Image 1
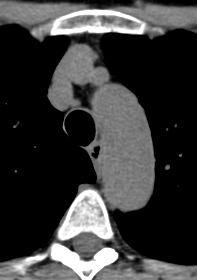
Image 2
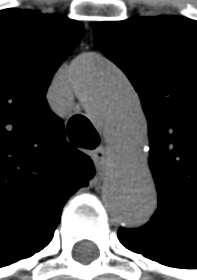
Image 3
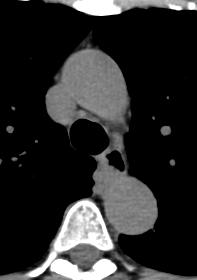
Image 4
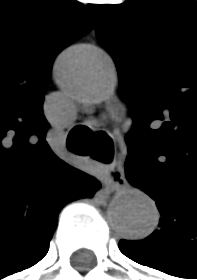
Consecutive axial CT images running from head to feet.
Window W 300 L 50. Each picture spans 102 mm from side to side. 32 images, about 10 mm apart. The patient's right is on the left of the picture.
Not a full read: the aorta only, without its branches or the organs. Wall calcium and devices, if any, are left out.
Images 1 to 4: ascending aorta, aortic arch and descending aorta.
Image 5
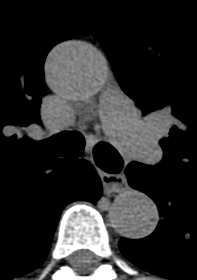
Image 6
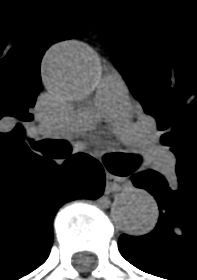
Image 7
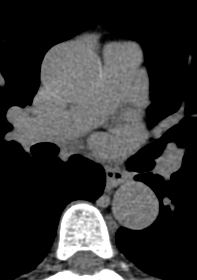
Images 5-7 pass through the ascending aorta and descending aorta.
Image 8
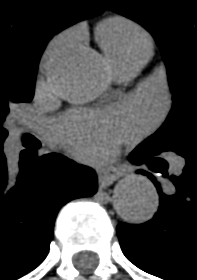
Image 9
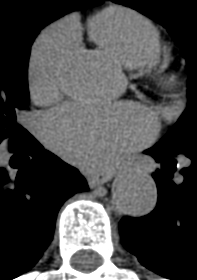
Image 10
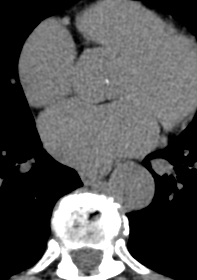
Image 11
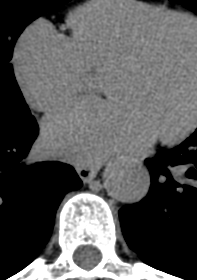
Images 8-11 pass through the proximal ascending aorta and descending aorta.
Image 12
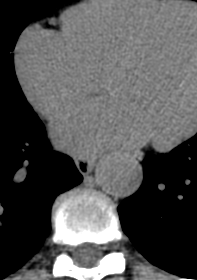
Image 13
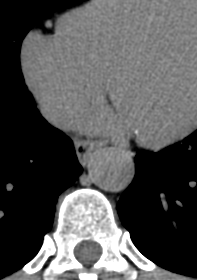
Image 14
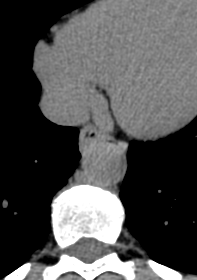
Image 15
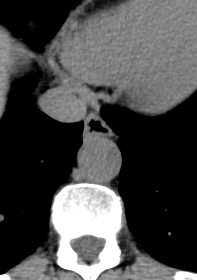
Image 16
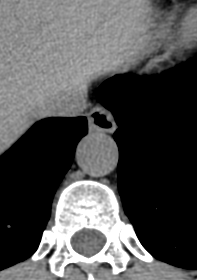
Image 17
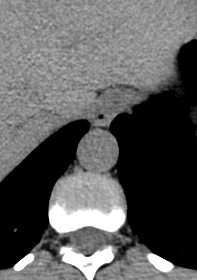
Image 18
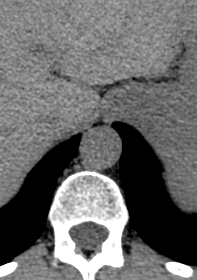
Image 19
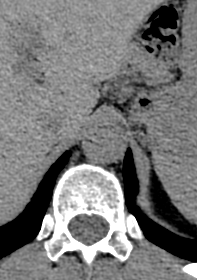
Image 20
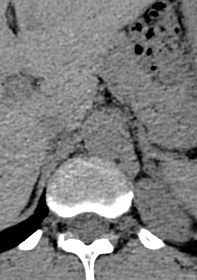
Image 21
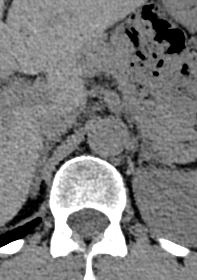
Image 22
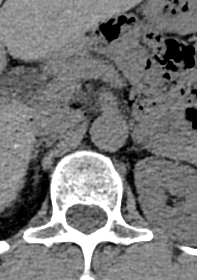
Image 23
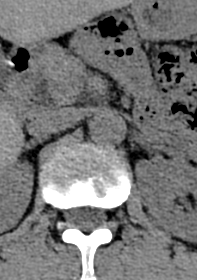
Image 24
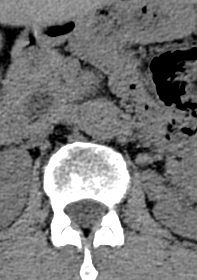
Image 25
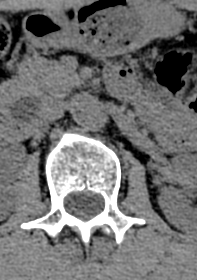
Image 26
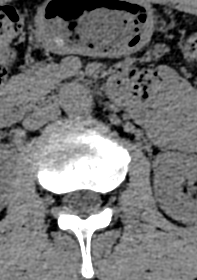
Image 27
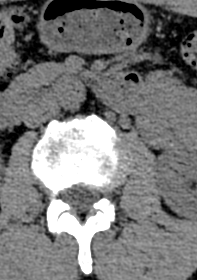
Images 24 to 27: abdominal aorta.
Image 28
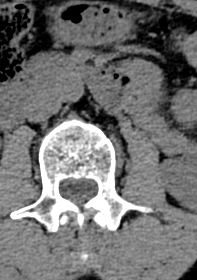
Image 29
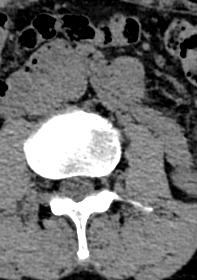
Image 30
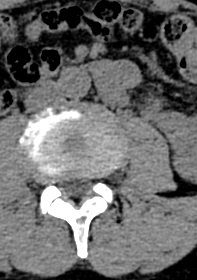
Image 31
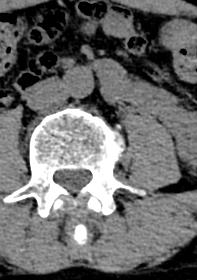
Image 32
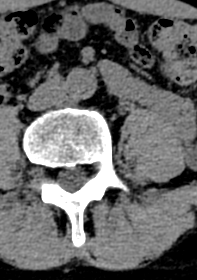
Images 28 to 32: abdominal aorta and aortic bifurcation.
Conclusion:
This is an unenhanced scan. The aortic blood measures about 50 HU. No significant aortic disease.